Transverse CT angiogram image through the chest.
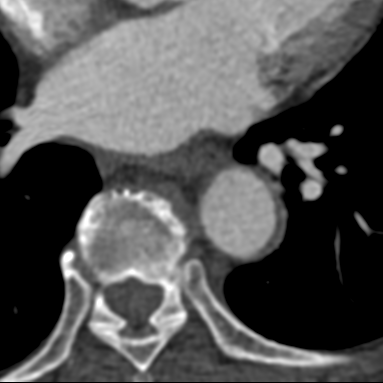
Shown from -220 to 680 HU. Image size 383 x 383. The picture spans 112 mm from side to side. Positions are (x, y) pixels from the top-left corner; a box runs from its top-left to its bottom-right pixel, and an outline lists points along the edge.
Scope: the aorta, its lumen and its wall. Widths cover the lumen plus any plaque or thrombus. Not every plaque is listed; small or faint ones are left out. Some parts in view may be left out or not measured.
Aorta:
Descending thoracic aorta (201, 169)-(285, 255): single lumen, without aneurysm or stenosis, 27 x 23 mm. Non-calcified plaque or thrombus: (280, 225), on the left side.
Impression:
No aneurysm, dissection or stenosis here. Atherosclerosis, with non-calcified plaque or thrombus.